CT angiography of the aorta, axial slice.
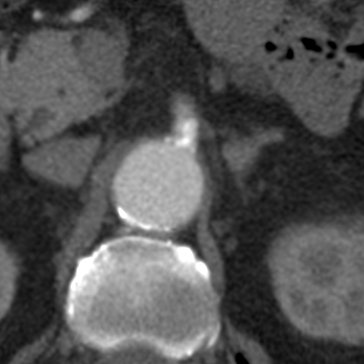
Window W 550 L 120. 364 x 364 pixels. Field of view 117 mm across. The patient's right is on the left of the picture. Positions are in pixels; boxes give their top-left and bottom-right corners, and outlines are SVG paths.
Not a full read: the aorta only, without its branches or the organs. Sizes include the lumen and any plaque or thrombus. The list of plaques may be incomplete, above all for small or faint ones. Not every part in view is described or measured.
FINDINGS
Aorta x1=113 y1=135 x2=202 y2=229: mild dilatation, 32 x 27 mm. Wall calcification: (x=122, y=214), along the right posterior wall; (x=185, y=141), on the left anterior side.
Impression:
Mild dilatation of the aorta. Atherosclerosis, with calcified plaque.